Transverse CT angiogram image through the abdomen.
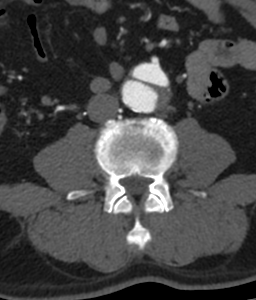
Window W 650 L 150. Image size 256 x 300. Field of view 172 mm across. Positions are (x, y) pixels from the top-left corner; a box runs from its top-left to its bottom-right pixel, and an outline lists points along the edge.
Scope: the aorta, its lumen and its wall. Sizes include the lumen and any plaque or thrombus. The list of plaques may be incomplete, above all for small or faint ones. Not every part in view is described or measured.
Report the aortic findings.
Abdominal aorta: (122, 63)-(170, 113)
- finding: dissection
- size: 34 x 32 mm
- true lumen: (149, 73), along the anterior wall
- false lumen: outline (128, 79) (132, 79) (144, 88) (148, 88) (155, 95) (153, 100) (156, 106) (152, 111) (149, 112) (147, 110) (142, 113) (141, 110) (126, 104) (125, 97) (122, 96) (122, 86), along the right posterior wall, about 380 HU
- non-calcified wall material: outline (156, 87) (162, 87) (170, 93) (170, 101) (162, 109) (156, 108) (159, 105) (158, 100) (160, 97), on the left posterior side, about 60 HU